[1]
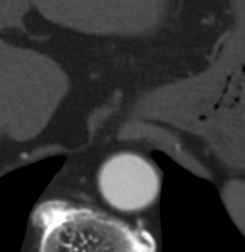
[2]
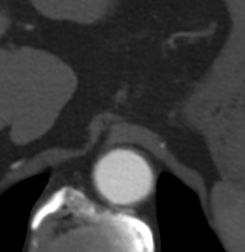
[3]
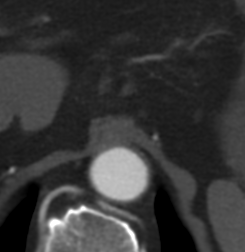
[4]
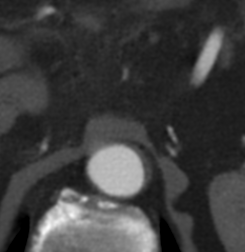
Consecutive axial CT angiogram images running from head to feet.
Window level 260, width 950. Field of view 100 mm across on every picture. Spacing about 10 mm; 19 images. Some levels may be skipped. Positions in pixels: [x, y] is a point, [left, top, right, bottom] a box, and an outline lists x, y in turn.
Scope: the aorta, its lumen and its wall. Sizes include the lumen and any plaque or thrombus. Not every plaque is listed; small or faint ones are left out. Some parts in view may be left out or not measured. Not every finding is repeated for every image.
Image 4. Aorta [87, 142, 149, 197]: not aneurysmal, dissected or narrowed, 27 x 22 mm.
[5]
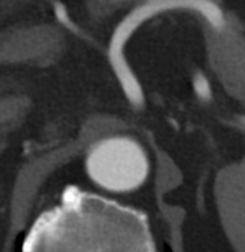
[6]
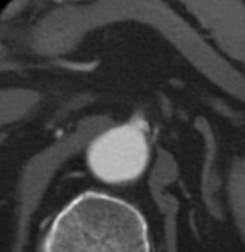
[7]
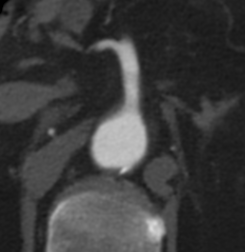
Image 6. Aorta [87, 123, 149, 184]: mild dilatation, measuring 27 by 24 mm.
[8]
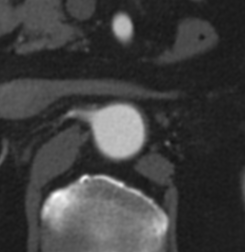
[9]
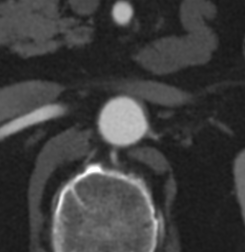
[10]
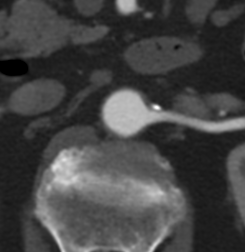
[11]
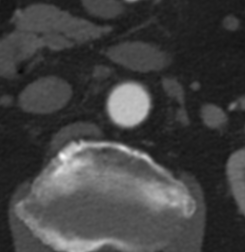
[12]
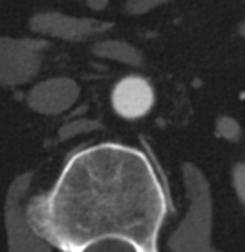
Image 9. Abdominal aorta [99, 96, 147, 146]: no aneurysm, dissection or stenosis, about 20 mm across.
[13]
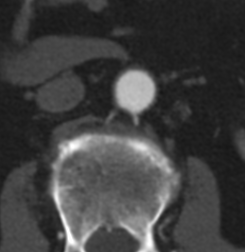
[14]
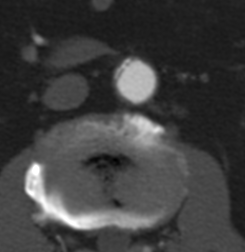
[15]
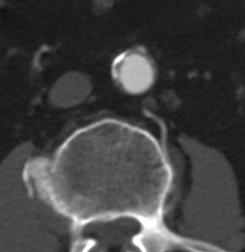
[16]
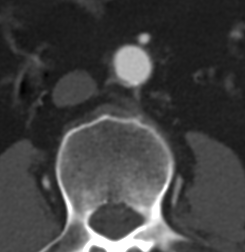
Image 14. Abdominal aorta [115, 59, 155, 104]: not aneurysmal, dissected or narrowed, 19 x 17 mm. Patent lumen: [139, 84].
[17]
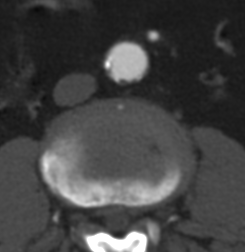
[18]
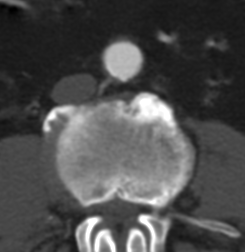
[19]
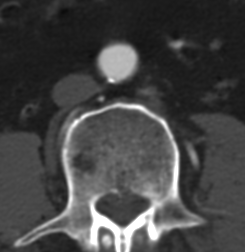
Image 18. Abdominal aorta [104, 41, 142, 81]: no aneurysm, dissection or stenosis, diameter about 16 mm.
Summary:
Mild dilatation of the aorta, seen on image 6. No dissection or stenosis on these images. Atherosclerosis, with calcified plaque.